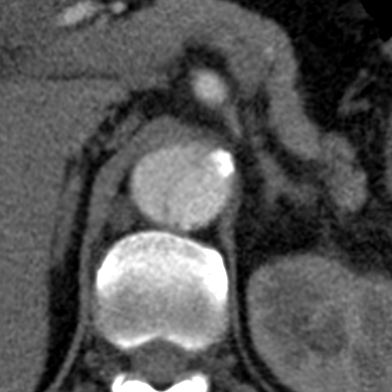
CT angiography of the aorta, axial slice.
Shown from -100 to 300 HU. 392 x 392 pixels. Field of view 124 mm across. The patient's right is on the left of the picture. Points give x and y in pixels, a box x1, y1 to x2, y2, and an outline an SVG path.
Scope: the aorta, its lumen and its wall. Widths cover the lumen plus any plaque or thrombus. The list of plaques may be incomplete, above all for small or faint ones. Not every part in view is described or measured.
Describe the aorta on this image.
Aorta: x1=135 y1=141 x2=236 y2=231
- finding: dissected, with a true and a false lumen
- size: about 30 mm across
- true lumen: outline M203 160L213 162L216 173L227 180V193L212 216L201 225L190 223L184 229L169 215L171 209L166 198L181 180L183 169L204 168Z, on the left posterior side, near 180 HU
- false lumen: (x=159, y=173), along the right wall, near 150 HU
- calcified plaque: (x=222, y=158), along the left anterior wall